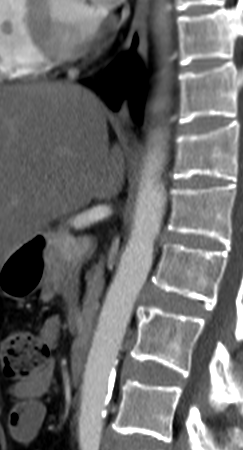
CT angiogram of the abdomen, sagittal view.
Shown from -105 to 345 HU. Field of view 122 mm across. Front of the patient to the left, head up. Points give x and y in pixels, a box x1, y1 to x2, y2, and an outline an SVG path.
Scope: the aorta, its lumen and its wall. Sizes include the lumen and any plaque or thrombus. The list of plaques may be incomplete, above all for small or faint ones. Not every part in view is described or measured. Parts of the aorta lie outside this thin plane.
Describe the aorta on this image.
Aorta from the diaphragm to the abdominal part outline M153 132H167L164 164L169 170L165 175L169 177L166 180L168 195L158 234L153 239L149 271L133 302L117 352L114 383L101 433H79L87 357L106 294L130 238L147 143Z: single lumen, without aneurysm or stenosis, only partly in this plane. Non-calcified wall material: (x=164, y=172), about 40 HU. Calcified plaque: (x=104, y=413); (x=111, y=384).